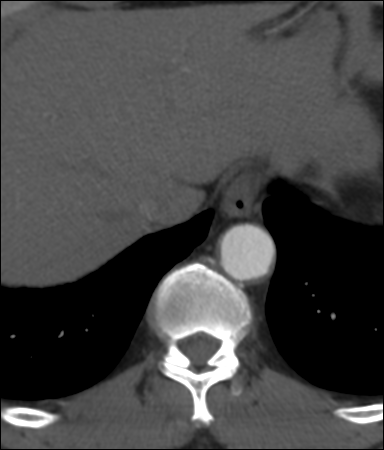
Axial CT angiography image of the chest.
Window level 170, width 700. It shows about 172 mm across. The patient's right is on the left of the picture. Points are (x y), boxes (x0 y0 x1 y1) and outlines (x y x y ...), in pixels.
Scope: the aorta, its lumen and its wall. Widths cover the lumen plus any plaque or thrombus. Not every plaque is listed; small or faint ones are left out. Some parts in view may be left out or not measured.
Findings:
Descending aorta (216 225 273 281): not aneurysmal, dissected or narrowed, 27 x 25 mm.
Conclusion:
No aneurysm, dissection or stenosis here.